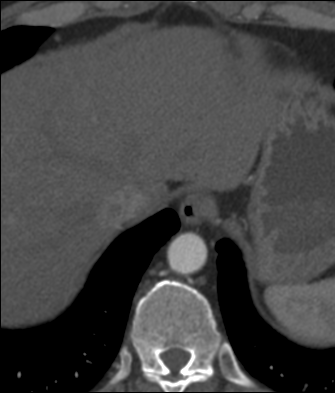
Axial CT angiogram image of the aorta.
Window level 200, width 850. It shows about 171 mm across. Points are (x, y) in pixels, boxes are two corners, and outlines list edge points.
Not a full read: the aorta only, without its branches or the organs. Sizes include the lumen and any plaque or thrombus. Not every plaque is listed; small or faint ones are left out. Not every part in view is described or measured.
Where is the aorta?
(169, 234)-(205, 273).
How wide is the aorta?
Diameter about 20 mm.
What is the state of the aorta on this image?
No aneurysm, dissection or stenosis.
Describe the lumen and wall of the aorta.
Contrast-filled lumen: about 310 HU.